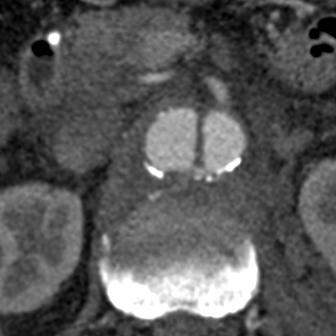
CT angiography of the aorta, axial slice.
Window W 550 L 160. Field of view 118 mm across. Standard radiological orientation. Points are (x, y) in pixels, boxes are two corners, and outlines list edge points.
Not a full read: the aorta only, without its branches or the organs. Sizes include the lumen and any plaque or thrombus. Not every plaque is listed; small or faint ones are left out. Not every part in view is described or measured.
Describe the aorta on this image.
Aorta: outline (177, 96) (196, 96) (212, 102) (239, 125) (244, 136) (241, 161) (204, 187) (170, 187) (151, 175) (143, 165) (143, 125) (158, 104)
- finding: dissection, with two lumens
- size: 37 x 33 mm
- true lumen: (223, 138), on the left side
- false lumen: outline (169, 108) (185, 108) (195, 114) (193, 160) (191, 167) (180, 169) (172, 177) (156, 177) (147, 167) (147, 134), on the right side, near 240 HU
- non-calcified plaque or thrombus: (148, 123), on the right anterior side; outline (188, 169) (192, 170) (193, 182) (202, 178) (206, 185) (177, 188) (162, 183) (163, 178) (172, 178) (180, 170), on the posterior side; outline (177, 96) (204, 98) (216, 106) (204, 118) (201, 129) (204, 134) (203, 167) (192, 166) (196, 114) (185, 107) (161, 107) (162, 102), along the anterior wall
- wall calcification: (230, 166), along the left posterior wall